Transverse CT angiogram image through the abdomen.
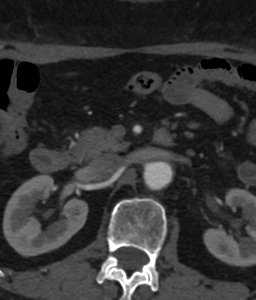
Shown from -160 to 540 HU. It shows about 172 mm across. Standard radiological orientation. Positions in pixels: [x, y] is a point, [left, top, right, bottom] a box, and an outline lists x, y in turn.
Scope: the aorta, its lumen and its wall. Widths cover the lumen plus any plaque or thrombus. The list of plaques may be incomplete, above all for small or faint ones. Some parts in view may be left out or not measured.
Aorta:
Abdominal aorta outline [152, 163, 164, 163, 170, 169, 169, 180, 160, 187, 151, 187, 146, 182, 146, 166]: no aneurysm, dissection or stenosis, diameter about 18 mm.
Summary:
No aneurysm, dissection or stenosis here.